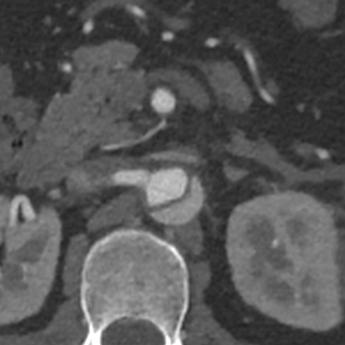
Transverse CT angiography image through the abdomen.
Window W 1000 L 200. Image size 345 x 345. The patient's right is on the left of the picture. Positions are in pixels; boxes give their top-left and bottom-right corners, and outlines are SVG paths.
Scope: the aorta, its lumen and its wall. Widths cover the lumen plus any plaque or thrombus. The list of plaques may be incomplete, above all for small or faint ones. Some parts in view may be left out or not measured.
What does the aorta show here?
Abdominal aorta x1=136 y1=167 x2=202 y2=222: dissection, with two lumens. True lumen: (x=165, y=185), along the right anterior wall. False lumen: outline M196 182L202 204L190 219L177 222V218L173 217L168 222H162L154 216L187 200L191 196V186Z, along the left posterior wall, about 270 HU.